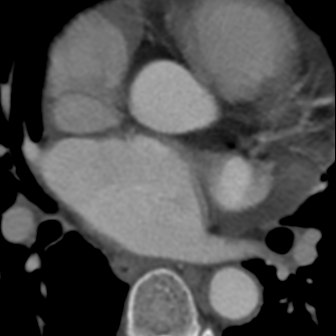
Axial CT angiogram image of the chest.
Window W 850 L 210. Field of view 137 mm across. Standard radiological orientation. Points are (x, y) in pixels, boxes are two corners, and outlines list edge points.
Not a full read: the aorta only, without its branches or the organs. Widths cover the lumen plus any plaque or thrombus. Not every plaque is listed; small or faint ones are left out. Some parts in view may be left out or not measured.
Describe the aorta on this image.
Proximal ascending aorta (133, 63)-(206, 129): single lumen, without aneurysm or stenosis, measuring 32 by 26 mm.
Descending thoracic aorta (209, 267)-(257, 319): normal, about 21 mm across.